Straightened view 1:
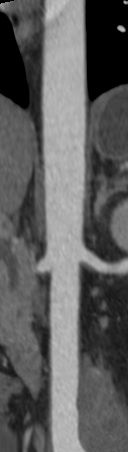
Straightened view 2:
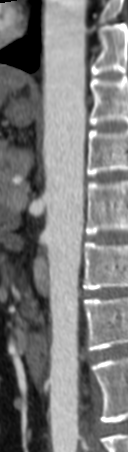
CT angiogram: the aorta straightened along its center line, two perpendicular views.
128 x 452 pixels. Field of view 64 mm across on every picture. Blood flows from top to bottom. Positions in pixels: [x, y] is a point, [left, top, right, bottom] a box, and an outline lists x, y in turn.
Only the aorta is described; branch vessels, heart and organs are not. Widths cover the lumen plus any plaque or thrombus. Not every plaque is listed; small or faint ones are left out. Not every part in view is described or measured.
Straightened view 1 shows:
Aorta from the descending thoracic part to the abdominal part [40, 0, 91, 451]: normal, up to about 21 mm wide on this picture.
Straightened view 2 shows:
Aorta from the descending thoracic part to the abdominal part [34, 0, 85, 451]: normal, greatest width here about 20 mm.
Impression:
Normal aorta here.